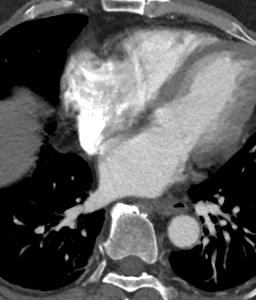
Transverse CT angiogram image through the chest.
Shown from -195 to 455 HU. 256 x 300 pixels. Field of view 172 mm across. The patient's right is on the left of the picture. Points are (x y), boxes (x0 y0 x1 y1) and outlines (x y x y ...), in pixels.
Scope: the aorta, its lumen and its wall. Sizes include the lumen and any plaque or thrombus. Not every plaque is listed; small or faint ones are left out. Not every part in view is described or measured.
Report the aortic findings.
Descending thoracic aorta (169 216 201 248): single lumen, without aneurysm or stenosis, measuring 23 by 22 mm.